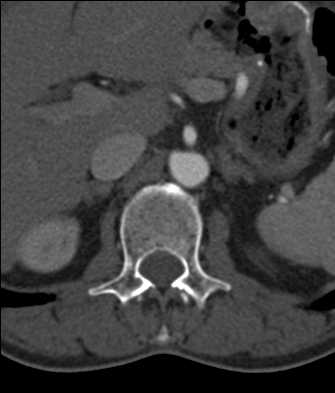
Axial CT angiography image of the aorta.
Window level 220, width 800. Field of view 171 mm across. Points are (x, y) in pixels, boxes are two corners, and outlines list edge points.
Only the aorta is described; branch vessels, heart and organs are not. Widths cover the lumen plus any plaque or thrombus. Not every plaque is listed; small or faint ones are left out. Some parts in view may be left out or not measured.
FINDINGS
Aorta (172, 152)-(207, 186): not aneurysmal, dissected or narrowed, diameter about 19 mm. Contrast-filled lumen: near 320 HU.
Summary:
No aneurysm, dissection or stenosis here.